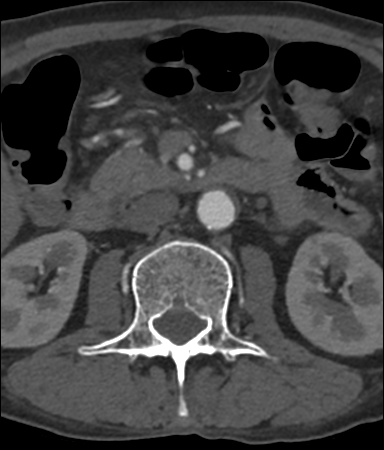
Transverse CT angiography image through the abdomen.
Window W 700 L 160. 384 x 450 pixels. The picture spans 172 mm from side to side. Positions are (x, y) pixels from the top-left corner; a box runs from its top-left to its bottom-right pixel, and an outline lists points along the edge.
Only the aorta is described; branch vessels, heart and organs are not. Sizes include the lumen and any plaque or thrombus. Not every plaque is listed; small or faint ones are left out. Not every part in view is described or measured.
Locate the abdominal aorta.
Outline (212, 189) (231, 189) (240, 202) (240, 214) (232, 222) (221, 227) (209, 227) (200, 217) (200, 201).
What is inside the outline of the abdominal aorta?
Lumen: (216, 210). Non-calcified wall material: outline (223, 189) (231, 189) (239, 198) (240, 214) (237, 217) (234, 217) (233, 203), on the left anterior side.
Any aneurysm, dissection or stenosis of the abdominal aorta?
No aneurysm, dissection or stenosis.
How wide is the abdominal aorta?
About 18 mm across.